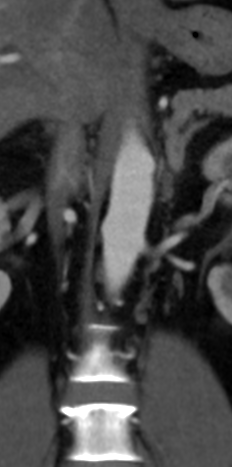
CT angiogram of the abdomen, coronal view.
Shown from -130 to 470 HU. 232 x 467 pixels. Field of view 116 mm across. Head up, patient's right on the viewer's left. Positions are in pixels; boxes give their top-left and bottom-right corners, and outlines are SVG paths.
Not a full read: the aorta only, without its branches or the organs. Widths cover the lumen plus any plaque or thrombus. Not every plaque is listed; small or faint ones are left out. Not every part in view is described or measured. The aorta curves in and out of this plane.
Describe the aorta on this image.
Abdominal aorta x1=103 y1=138 x2=153 y2=287: unremarkable, up to about 20 mm wide on this picture.